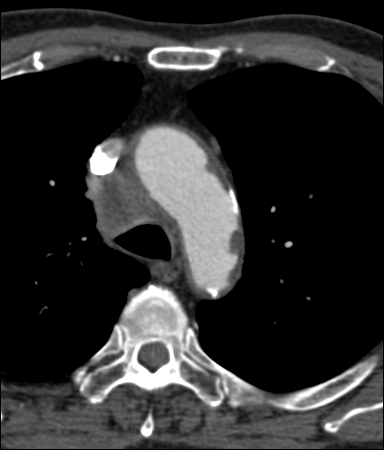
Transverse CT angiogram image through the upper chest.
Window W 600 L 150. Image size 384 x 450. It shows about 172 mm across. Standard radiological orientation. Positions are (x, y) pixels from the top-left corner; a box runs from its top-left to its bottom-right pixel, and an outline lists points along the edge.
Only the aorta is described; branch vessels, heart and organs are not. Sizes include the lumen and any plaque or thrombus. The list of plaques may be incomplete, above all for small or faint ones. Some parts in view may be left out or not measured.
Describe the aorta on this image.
Aortic arch: outline (155, 126) (185, 129) (196, 137) (215, 159) (236, 198) (237, 219) (243, 237) (243, 259) (234, 283) (219, 296) (208, 297) (192, 287) (183, 264) (185, 245) (179, 224) (149, 196) (140, 178) (132, 170) (129, 159) (132, 141) (141, 131)
- finding: single lumen, without aneurysm or stenosis
- size: cut lengthwise, about 32 mm wide
- patent lumen: near 280 HU
- non-calcified wall material: (213, 167); (237, 243)
- wall calcification: (214, 293); (235, 207)